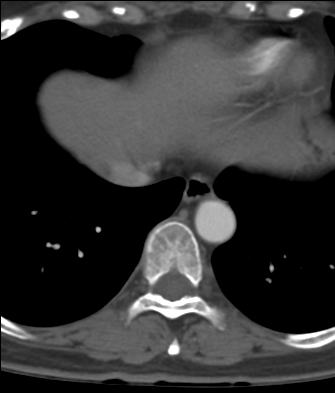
CT angiogram of the chest, axial slice.
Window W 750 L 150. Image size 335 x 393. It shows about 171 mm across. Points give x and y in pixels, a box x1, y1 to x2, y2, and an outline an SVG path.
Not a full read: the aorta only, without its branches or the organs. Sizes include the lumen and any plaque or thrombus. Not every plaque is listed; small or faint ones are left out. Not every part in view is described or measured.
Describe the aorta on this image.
Descending aorta x1=195 y1=200 x2=233 y2=241: unremarkable, measuring 22 by 20 mm. Contrast-filled lumen: near 300 HU.